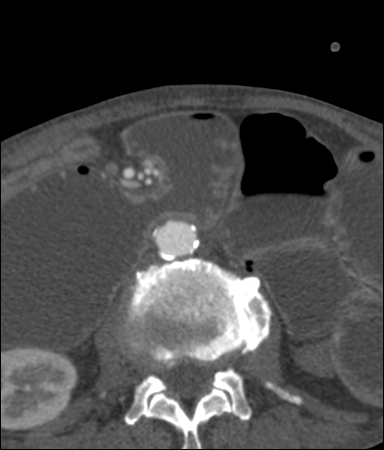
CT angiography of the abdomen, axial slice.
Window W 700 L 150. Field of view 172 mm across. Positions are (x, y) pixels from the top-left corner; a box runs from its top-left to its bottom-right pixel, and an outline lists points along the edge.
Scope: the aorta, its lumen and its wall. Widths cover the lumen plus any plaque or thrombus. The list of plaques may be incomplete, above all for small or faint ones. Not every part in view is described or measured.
FINDINGS
Abdominal aorta (152, 218)-(200, 261): no aneurysm, dissection or stenosis, 22 x 20 mm. Lumen: (174, 238). Calcified plaque: (169, 257), along the right posterior wall; (193, 228), along the left anterior wall; (196, 243), along the left wall.
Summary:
No aneurysm, dissection or stenosis here. Atherosclerosis, with calcified plaque.